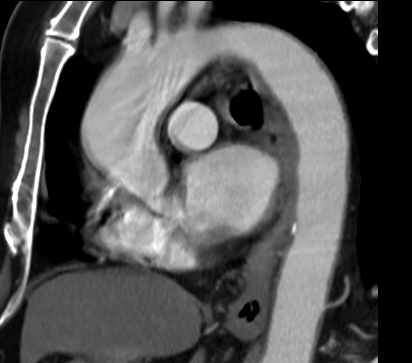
CT angiogram, oblique sagittal view along the aortic arch.
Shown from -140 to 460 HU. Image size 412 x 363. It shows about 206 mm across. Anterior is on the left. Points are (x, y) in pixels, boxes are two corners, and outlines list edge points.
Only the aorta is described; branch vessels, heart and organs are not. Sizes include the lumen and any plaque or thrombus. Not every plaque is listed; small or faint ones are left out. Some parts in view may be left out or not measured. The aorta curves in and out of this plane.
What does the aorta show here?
Aorta from the ascending part to the arch outline (189, 35) (196, 45) (207, 45) (205, 48) (211, 53) (156, 118) (152, 136) (155, 138) (155, 153) (164, 166) (90, 166) (86, 159) (88, 155) (82, 154) (83, 138) (79, 130) (84, 127) (86, 108) (105, 80) (120, 63) (143, 58): borderline in width in the ascending part, below aneurysm size; no dissection or stenosis, up to about 35 mm wide on this picture.
Aorta from the arch to the diaphragm outline (233, 27) (264, 28) (298, 45) (326, 75) (347, 121) (344, 231) (328, 276) (329, 298) (315, 322) (312, 362) (260, 362) (269, 351) (277, 275) (295, 231) (292, 135) (284, 103) (258, 65) (228, 49) (214, 50) (216, 33): single lumen, without aneurysm or stenosis, greatest width here about 28 mm. Non-calcified wall material: outline (289, 119) (292, 121) (300, 148) (301, 158) (296, 168) (300, 186) (299, 195) (296, 194) (296, 187) (292, 185) (292, 135) (289, 133); outline (344, 203) (347, 206) (345, 224) (344, 231) (340, 233) (339, 223); (347, 170). Calcified plaque: (294, 228).